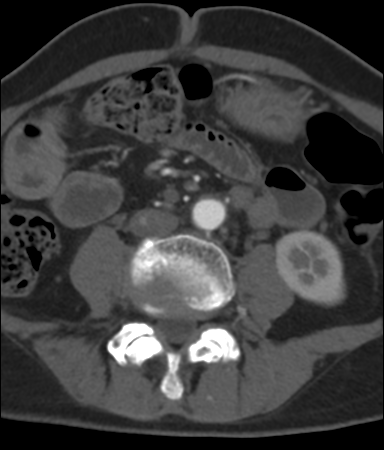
Axial CT angiography image of the abdomen.
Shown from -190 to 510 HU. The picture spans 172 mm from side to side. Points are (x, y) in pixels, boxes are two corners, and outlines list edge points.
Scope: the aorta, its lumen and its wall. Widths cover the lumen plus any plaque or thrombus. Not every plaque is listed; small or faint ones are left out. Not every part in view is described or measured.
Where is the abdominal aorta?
Outline (201, 201) (215, 201) (222, 207) (222, 218) (215, 227) (203, 227) (195, 219) (195, 207).
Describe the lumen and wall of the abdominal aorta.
Contrast-filled lumen: about 350 HU.
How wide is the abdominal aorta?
13 x 12 mm.
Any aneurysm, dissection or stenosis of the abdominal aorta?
Not aneurysmal, dissected or narrowed.